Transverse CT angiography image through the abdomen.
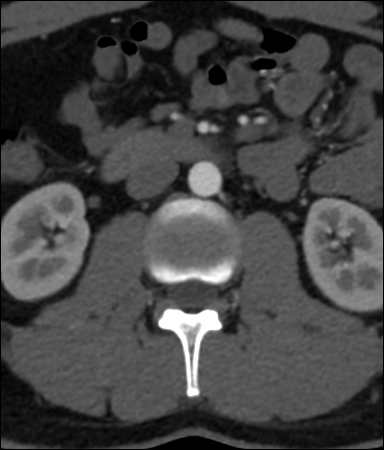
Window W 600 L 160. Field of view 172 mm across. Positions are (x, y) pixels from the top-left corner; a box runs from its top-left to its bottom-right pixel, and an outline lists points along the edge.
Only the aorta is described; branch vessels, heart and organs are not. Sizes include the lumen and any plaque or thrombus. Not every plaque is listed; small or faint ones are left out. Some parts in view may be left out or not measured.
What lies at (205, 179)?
Contrast-filled lumen of the abdominal aorta.
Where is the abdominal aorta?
(189, 162)-(219, 195).
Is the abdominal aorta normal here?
Unremarkable.
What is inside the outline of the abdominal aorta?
Contrast-filled lumen: about 280 HU.
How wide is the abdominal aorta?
16 x 14 mm.